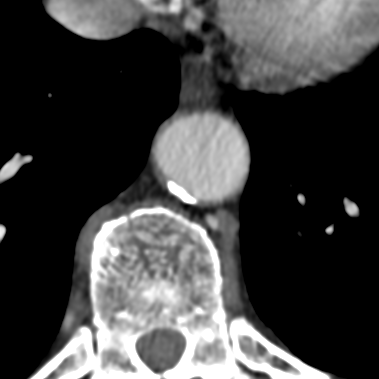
Axial CT angiography image of the chest.
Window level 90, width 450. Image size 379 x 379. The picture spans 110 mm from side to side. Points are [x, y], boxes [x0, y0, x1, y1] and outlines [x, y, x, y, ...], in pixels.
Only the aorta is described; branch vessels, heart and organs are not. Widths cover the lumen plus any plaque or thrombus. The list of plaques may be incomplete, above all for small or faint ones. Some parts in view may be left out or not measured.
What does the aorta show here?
Descending aorta: [158, 116, 246, 203]
- finding: not aneurysmal, dissected or narrowed
- size: diameter about 26 mm
- wall calcification: [187, 198], along the right posterior wall